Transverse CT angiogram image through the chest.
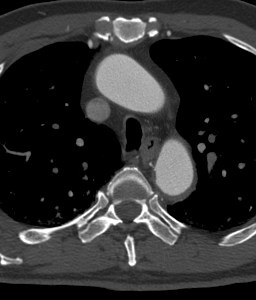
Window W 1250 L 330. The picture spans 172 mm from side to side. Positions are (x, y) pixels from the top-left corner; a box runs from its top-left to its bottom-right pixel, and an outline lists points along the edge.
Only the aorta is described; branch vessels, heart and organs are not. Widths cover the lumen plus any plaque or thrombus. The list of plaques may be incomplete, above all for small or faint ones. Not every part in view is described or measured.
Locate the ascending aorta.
(94, 54)-(163, 111).
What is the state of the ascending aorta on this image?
Single lumen, without dissection or stenosis; this cut does not show the true width.
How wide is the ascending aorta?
About 31 mm wide, cut at a slant.
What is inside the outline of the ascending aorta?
Lumen: about 520 HU.
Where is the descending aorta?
(153, 140)-(192, 195).
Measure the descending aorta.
About 26 mm wide, cut at a slant.
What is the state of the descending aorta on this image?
Single lumen, without aneurysm or stenosis.
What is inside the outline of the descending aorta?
Lumen: about 500 HU.